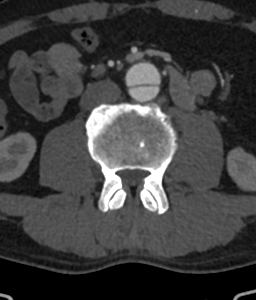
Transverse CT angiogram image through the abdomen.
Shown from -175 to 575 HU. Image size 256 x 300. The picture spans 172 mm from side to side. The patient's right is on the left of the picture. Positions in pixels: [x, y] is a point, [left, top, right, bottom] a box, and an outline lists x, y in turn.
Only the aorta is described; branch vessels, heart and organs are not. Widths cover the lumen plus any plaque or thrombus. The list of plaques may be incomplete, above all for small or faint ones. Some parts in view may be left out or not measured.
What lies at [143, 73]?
False lumen of the abdominal aorta.
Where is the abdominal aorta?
[126, 63, 159, 101].
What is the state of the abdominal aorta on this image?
Dissection, with two lumens.
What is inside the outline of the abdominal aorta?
True lumen: outline [140, 86, 157, 86, 158, 91, 150, 99, 140, 101, 134, 98, 129, 92, 131, 88], on the posterior side. False lumen: outline [140, 63, 148, 63, 156, 69, 159, 76, 159, 83, 127, 85, 126, 76, 128, 71, 134, 65], on the anterior side, near 290 HU.
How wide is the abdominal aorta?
26 x 23 mm.